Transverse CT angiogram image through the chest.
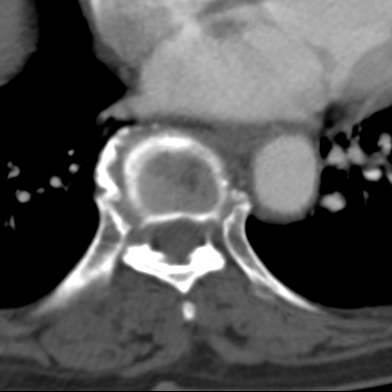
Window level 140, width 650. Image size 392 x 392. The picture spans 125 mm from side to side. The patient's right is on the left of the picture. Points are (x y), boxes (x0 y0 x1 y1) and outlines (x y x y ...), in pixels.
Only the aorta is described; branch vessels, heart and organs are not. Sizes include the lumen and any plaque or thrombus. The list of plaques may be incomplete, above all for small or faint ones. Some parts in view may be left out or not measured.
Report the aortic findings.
Descending aorta: (250 137 318 222)
- finding: no aneurysm, dissection or stenosis
- size: short axis about 22 mm (oblique cut)
- patent lumen: outline (280 137 299 137 310 148 314 161 312 190 308 199 294 210 270 206 256 188 258 157 269 143)
- non-calcified wall material: outline (253 189 259 192 264 204 282 211 299 209 311 193 316 197 299 218 273 222 254 207), along the posterior wall, near 60 HU